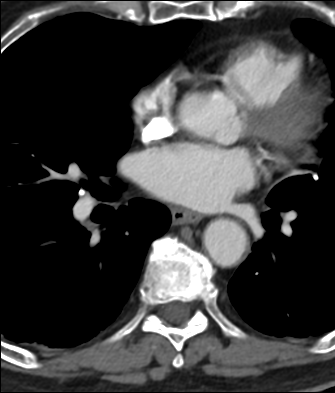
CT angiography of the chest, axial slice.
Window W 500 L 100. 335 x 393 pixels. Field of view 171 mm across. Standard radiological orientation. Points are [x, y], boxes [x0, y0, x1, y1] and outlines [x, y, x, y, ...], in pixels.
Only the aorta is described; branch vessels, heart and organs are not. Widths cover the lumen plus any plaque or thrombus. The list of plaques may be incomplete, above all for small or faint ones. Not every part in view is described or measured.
Findings:
Descending aorta [202, 215, 252, 271]: not aneurysmal, dissected or narrowed, measuring 29 by 25 mm. Lumen: [225, 241], near 210 HU. Non-calcified wall material: [208, 255], on the right posterior side; [221, 217], on the anterior side; [248, 248], along the left posterior wall.
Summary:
No aneurysm, dissection or stenosis here. Atherosclerosis, with non-calcified plaque or thrombus.